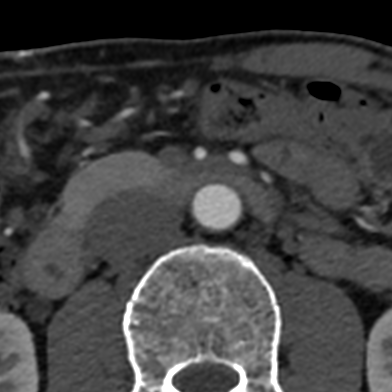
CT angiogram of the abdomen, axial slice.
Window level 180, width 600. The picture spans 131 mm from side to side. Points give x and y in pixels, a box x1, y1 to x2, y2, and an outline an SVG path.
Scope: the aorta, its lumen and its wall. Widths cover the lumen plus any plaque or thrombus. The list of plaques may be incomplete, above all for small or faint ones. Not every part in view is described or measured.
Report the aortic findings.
Abdominal aorta x1=193 y1=184 x2=240 y2=228: unremarkable, diameter about 16 mm. Lumen: near 280 HU.